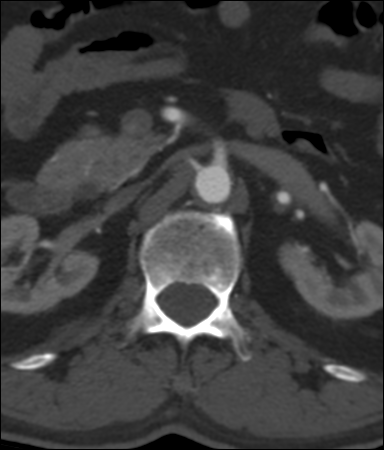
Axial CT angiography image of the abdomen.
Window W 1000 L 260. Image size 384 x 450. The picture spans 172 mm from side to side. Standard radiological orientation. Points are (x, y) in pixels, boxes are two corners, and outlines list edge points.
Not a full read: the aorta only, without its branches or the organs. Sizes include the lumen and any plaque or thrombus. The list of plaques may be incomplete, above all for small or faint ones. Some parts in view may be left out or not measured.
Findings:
Abdominal aorta (197, 164)-(230, 201): single lumen, without aneurysm or stenosis, 18 x 15 mm. Patent lumen: about 420 HU.
IMPRESSION
No aneurysm, dissection or stenosis here.